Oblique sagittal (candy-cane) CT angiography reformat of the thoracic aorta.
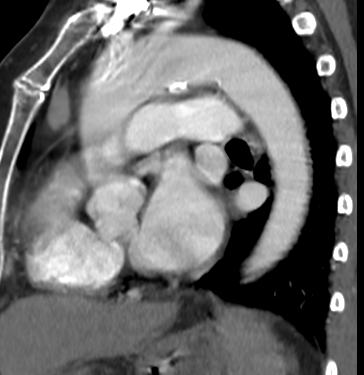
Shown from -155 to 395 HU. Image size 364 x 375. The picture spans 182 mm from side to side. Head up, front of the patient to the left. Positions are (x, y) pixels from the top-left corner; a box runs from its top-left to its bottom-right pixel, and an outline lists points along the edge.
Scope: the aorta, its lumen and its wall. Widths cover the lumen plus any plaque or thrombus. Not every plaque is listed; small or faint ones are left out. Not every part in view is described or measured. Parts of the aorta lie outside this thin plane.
FINDINGS
Aorta from the ascending part to the descending thoracic part outline (112, 33) (132, 33) (134, 38) (170, 33) (176, 38) (237, 43) (257, 55) (281, 83) (300, 121) (306, 199) (291, 241) (265, 267) (249, 271) (276, 204) (276, 163) (261, 129) (216, 82) (158, 92) (134, 109) (111, 137) (85, 144) (81, 108) (96, 61): single lumen, without aneurysm or stenosis, up to about 32 mm wide on this picture. Wall calcification: (183, 85).
IMPRESSION
No aneurysm, dissection or stenosis here. Atherosclerosis, with aortic wall calcification.